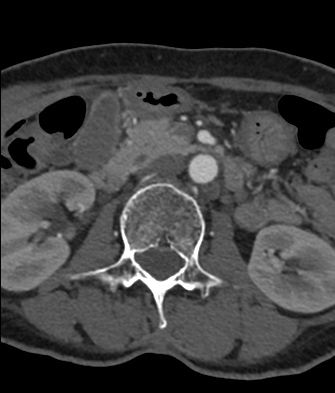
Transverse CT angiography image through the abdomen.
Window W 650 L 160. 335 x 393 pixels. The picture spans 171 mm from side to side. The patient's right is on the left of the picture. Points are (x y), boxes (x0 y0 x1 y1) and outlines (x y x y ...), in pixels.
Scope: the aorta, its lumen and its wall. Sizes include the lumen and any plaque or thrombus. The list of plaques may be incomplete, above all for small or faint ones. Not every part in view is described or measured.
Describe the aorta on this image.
Abdominal aorta: (189 152 218 182)
- finding: not aneurysmal, dissected or narrowed
- size: measuring 16 by 15 mm